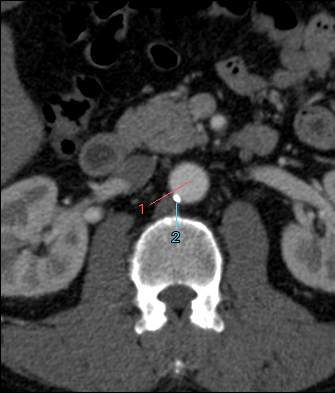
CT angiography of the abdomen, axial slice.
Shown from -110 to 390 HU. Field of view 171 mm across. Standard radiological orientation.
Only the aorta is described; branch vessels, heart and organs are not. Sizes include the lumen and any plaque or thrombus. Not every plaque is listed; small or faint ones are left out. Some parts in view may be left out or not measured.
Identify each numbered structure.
1. Patent lumen of the abdominal aorta.
2. Calcified plaque in the abdominal aorta.
No aneurysm, dissection or stenosis here. Atherosclerosis, with aortic wall calcification.